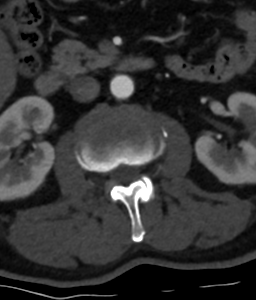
CT angiography of the abdomen, axial slice.
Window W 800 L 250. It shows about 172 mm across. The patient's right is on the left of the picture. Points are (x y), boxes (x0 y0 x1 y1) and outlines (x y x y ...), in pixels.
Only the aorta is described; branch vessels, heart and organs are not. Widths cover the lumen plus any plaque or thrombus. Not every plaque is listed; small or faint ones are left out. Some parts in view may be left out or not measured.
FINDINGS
Abdominal aorta (110 75 133 98): single lumen, without aneurysm or stenosis, 16 x 16 mm.
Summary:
No aneurysm, dissection or stenosis here.